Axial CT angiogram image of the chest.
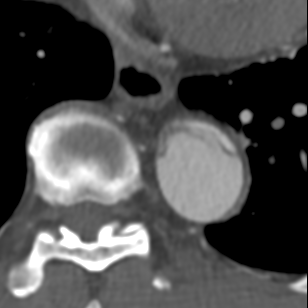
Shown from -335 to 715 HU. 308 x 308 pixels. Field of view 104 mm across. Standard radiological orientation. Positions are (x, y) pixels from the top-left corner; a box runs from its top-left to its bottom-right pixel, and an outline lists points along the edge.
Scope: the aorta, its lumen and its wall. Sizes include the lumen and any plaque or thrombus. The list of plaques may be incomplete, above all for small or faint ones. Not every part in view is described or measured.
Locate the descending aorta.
Outline (189, 122) (203, 122) (217, 128) (231, 142) (233, 153) (241, 164) (239, 193) (221, 215) (211, 219) (193, 219) (175, 209) (164, 196) (158, 178) (158, 161) (164, 155) (168, 141).
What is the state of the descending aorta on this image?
Dissected, with a true and a false lumen.
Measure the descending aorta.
Measuring 33 by 28 mm.
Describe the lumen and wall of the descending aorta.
True lumen: (212, 138), on the anterior side, about 290 HU. False lumen: (199, 183), about 340 HU.